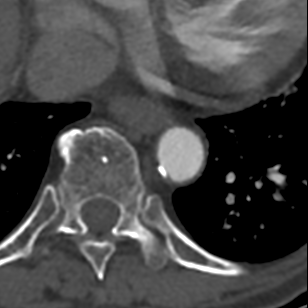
Axial CT angiogram image of the chest.
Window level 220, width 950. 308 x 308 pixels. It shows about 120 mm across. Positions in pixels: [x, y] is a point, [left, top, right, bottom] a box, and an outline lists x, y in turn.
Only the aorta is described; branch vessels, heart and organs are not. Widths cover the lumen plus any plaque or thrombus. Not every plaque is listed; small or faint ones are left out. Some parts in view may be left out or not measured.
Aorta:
Descending aorta [155, 128, 202, 180]: not aneurysmal, dissected or narrowed, 22 x 19 mm. Wall calcification: [162, 170], on the right posterior side.
Conclusion:
No aneurysm, dissection or stenosis here. Atherosclerosis, with aortic wall calcification.